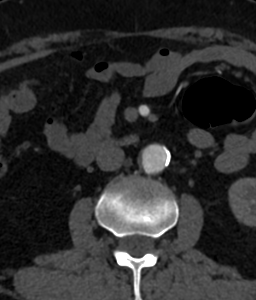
CT angiography of the abdomen, axial slice.
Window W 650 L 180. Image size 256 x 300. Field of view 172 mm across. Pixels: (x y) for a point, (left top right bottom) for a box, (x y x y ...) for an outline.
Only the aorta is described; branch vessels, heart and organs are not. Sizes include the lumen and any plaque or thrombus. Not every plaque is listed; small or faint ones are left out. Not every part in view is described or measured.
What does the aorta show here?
Abdominal aorta: outline (151 145 164 146 169 152 168 164 153 173 144 171 138 162 140 153)
- finding: no aneurysm, dissection or stenosis
- size: 22 x 18 mm
- contrast-filled lumen: (153 159), about 250 HU
- non-calcified wall material: (140 160), on the right side, about 50 HU
- calcified plaque: (167 161), on the left side